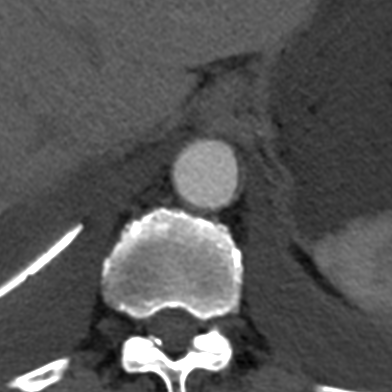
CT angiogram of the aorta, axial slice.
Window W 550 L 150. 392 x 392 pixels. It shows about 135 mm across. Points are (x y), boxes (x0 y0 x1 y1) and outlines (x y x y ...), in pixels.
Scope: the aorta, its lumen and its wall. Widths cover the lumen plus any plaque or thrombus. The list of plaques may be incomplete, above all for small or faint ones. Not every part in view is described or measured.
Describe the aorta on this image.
Aorta outline (198 141 218 141 232 151 236 161 236 186 224 204 194 204 184 198 176 186 174 165 180 155): no aneurysm, dissection or stenosis, about 22 mm across.